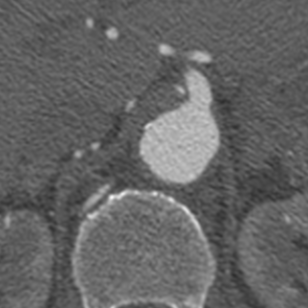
Transverse CT angiography image through the aorta.
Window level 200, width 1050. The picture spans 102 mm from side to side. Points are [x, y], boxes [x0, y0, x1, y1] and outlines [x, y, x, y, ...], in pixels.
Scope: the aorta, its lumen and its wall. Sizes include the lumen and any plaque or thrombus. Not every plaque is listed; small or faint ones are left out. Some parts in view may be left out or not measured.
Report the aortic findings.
Aorta: [139, 89, 218, 182]
- finding: no aneurysm, dissection or stenosis
- size: short axis about 24 mm (oblique cut)
- calcified plaque: [148, 125], on the right side